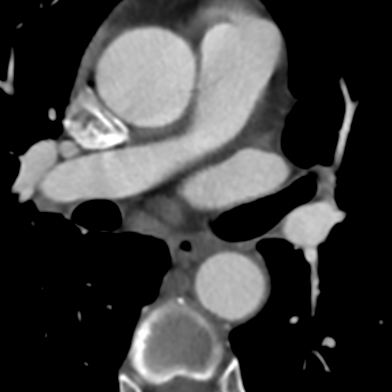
CT angiography of the chest, axial slice.
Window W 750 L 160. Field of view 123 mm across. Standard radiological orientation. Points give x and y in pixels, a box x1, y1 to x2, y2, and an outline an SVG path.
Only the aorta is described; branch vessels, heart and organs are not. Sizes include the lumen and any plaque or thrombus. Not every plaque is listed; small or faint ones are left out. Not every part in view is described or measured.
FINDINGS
Ascending aorta outline M144 27H159L181 38L194 58V81L188 102L170 122L155 127L135 124L117 114L99 92V64L105 52L127 32Z: no aneurysm, dissection or stenosis, diameter about 31 mm. Contrast-filled lumen: near 340 HU.
Descending aorta outline M221 253L243 256L256 267L262 279L256 305L241 316H223L210 310L197 292L201 267Z: not aneurysmal, dissected or narrowed, diameter about 20 mm.
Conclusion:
No aneurysm, dissection or stenosis here.